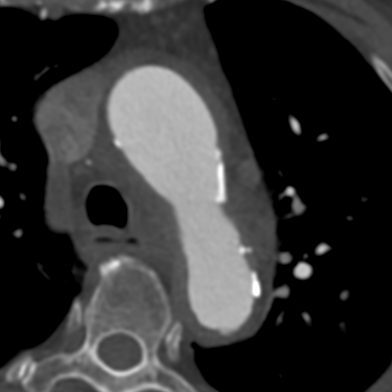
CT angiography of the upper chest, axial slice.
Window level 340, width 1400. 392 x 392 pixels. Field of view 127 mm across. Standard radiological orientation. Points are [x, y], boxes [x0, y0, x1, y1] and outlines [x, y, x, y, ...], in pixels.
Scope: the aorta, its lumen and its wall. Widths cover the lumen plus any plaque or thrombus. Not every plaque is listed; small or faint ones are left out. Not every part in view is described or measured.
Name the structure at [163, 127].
Patent lumen of the aortic arch.
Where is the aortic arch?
Outline [130, 52, 188, 63, 220, 101, 228, 129, 230, 211, 251, 233, 263, 289, 263, 308, 251, 331, 239, 340, 195, 340, 185, 332, 171, 302, 171, 262, 181, 242, 175, 208, 122, 151, 109, 144, 109, 96, 117, 82, 117, 61].
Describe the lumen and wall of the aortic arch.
Patent lumen: [163, 127]. Non-calcified wall material: outline [130, 52, 167, 56, 188, 63, 197, 71, 220, 101, 228, 144, 217, 140, 217, 128, 204, 100, 174, 70, 138, 66, 118, 77, 117, 61]; outline [172, 268, 186, 269, 189, 273, 189, 304, 197, 321, 206, 328, 223, 334, 236, 330, 252, 312, 252, 303, 262, 301, 263, 308, 251, 331, 239, 340, 190, 337, 171, 302]; [247, 236]. Calcified plaque: [118, 143]; [220, 173]; [241, 250]; [256, 290].
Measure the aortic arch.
Cut lengthwise, about 35 mm wide.
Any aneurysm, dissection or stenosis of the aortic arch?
Mild dilatation; no dissection or stenosis.